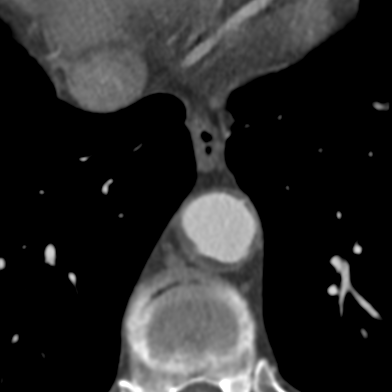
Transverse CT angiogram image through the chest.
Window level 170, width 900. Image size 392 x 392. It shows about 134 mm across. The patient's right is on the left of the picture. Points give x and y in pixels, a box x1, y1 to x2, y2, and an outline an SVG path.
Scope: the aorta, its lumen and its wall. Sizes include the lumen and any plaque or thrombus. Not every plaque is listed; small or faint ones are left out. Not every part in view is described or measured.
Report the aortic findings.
Descending thoracic aorta x1=178 y1=190 x2=257 y2=269: single lumen, without aneurysm or stenosis, about 28 mm across. Lumen: outline M208 194H226L240 200L254 220L250 243L237 260L228 262L200 252L184 228L182 216L186 208Z. Non-calcified wall material: outline M179 227H183L200 253L226 261L230 267L208 269L193 262L180 246Z, along the right posterior wall, about 40 HU.